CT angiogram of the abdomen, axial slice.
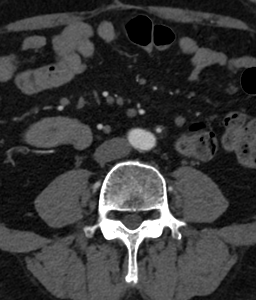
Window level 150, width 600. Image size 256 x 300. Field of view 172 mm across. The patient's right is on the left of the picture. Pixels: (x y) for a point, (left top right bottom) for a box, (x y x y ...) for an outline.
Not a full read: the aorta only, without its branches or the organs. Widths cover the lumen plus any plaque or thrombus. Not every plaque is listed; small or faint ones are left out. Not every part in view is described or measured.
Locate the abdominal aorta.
Outline (133 130 141 130 149 133 153 137 153 144 147 148 139 148 134 145 129 140 130 133).
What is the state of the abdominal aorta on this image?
Without aneurysm or stenosis.
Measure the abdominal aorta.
At or near the bifurcation, short axis about 12 mm.
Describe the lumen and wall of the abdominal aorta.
Contrast-filled lumen: about 260 HU.